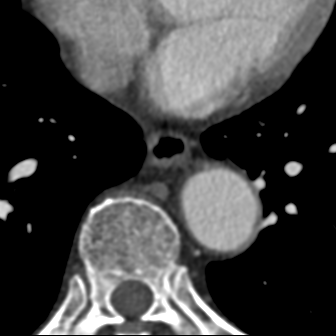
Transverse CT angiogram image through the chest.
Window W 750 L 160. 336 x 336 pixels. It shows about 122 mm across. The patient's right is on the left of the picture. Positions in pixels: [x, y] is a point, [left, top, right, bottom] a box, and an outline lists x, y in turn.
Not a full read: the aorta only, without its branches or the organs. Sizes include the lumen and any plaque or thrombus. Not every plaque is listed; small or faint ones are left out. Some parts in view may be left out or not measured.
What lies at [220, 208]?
Contrast-filled lumen of the descending thoracic aorta.
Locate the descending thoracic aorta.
Outline [211, 170, 234, 173, 251, 190, 255, 200, 251, 231, 234, 248, 213, 248, 203, 243, 194, 234, 185, 214, 183, 192, 189, 181].
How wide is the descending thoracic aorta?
30 x 26 mm.
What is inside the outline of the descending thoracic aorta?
Contrast-filled lumen: about 290 HU.
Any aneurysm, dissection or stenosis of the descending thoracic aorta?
Not aneurysmal, dissected or narrowed.